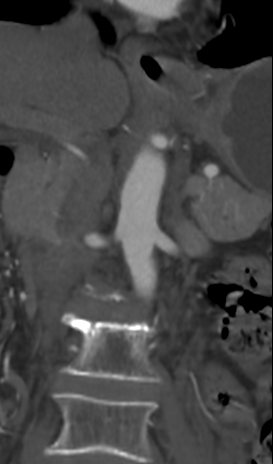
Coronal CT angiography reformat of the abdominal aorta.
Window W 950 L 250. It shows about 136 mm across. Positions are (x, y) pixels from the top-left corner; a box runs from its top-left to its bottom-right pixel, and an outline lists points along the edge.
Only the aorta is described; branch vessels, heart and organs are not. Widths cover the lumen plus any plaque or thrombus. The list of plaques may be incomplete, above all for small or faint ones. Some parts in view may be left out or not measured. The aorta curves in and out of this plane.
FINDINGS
Aorta from the diaphragm to the abdominal part outline (151, 134) (161, 134) (173, 141) (159, 153) (165, 163) (165, 178) (156, 211) (156, 223) (162, 238) (159, 246) (162, 248) (155, 246) (152, 250) (155, 288) (151, 298) (144, 298) (136, 293) (124, 250) (114, 232) (127, 171) (142, 147) (149, 146): single lumen, without aneurysm or stenosis, greatest width here about 21 mm.
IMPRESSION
No aneurysm, dissection or stenosis here.